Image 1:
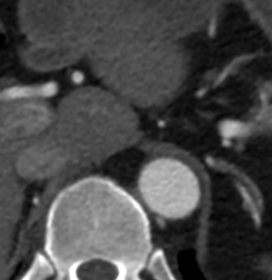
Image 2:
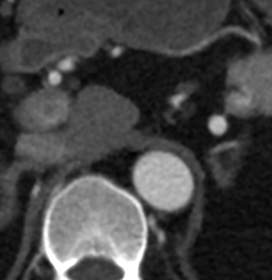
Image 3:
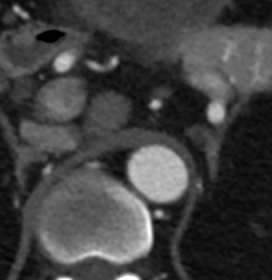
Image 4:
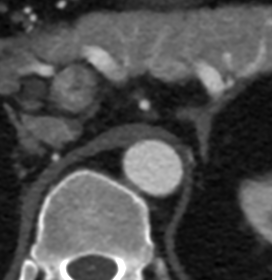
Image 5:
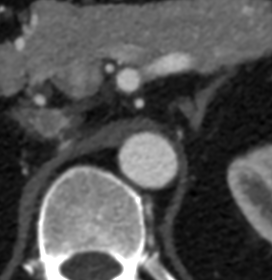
Consecutive axial CT angiography images running from head to feet.
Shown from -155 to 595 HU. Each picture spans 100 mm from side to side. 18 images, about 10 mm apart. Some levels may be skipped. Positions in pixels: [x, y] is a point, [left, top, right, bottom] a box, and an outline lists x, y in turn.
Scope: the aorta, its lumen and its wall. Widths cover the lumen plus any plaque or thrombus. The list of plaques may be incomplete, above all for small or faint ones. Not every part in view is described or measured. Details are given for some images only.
Image 4. Aorta [123, 139, 181, 195]: normal, measuring 23 by 19 mm.
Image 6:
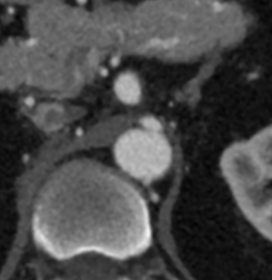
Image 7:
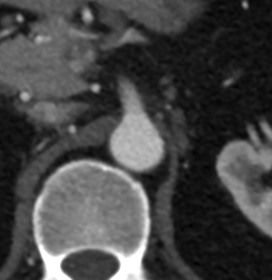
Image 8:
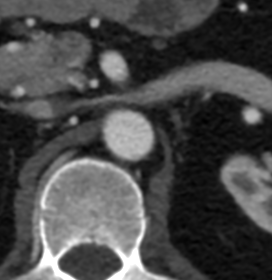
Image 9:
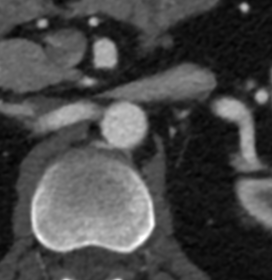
Image 6. Aorta [114, 117, 170, 180]: normal, diameter about 21 mm.
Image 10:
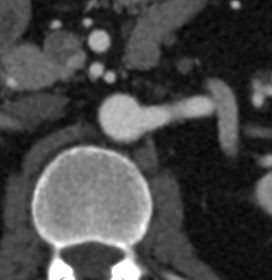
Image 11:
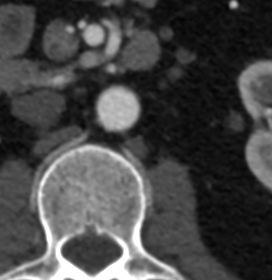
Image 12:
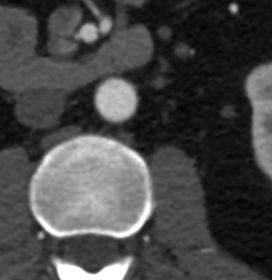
Image 10. Abdominal aorta [100, 95, 152, 140]: normal, 20 x 16 mm.
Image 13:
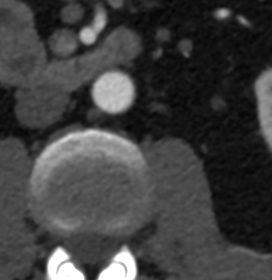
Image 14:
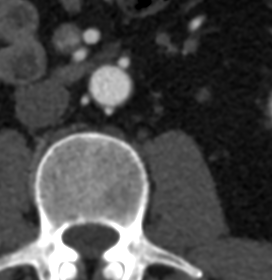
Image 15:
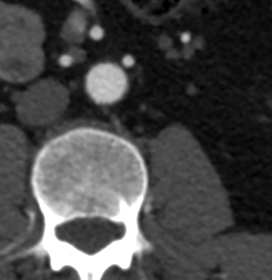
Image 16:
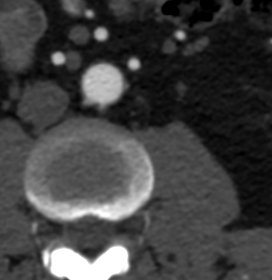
Image 13. Abdominal aorta [92, 72, 133, 111]: normal, about 15 mm across.
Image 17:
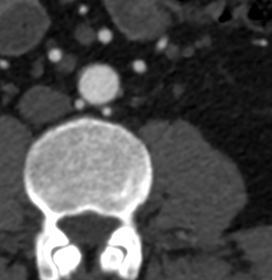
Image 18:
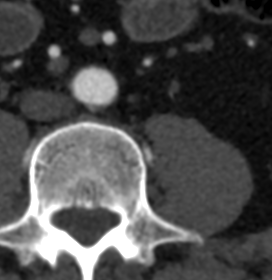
Image 18. Abdominal aorta [72, 68, 115, 103]: unremarkable, short axis about 13 mm (oblique cut).
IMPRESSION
Normal aorta on these images.